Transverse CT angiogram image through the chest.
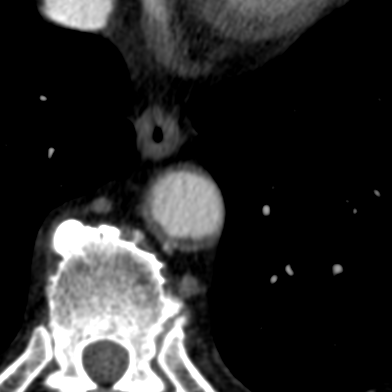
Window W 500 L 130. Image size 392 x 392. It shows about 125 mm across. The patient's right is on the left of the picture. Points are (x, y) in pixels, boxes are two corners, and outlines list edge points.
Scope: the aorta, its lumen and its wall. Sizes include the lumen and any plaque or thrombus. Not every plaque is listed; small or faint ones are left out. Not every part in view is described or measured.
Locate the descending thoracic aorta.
Outline (179, 173) (196, 175) (213, 188) (219, 218) (206, 233) (172, 235) (153, 213) (155, 188).
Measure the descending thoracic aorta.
Measuring 22 by 20 mm.
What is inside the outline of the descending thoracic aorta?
Patent lumen: about 230 HU.
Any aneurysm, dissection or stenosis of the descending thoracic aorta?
Not aneurysmal, dissected or narrowed.